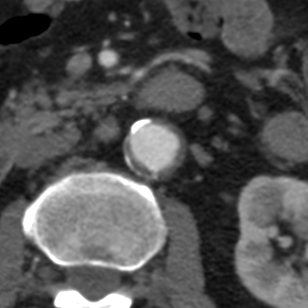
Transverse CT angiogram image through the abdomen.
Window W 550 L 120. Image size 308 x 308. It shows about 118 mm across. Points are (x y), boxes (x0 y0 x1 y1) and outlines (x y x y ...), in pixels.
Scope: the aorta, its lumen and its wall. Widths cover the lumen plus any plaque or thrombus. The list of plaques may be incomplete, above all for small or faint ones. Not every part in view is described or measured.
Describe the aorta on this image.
Abdominal aorta: (126 119 186 179)
- finding: single lumen, without aneurysm or stenosis
- size: diameter about 24 mm
- contrast-filled lumen: (154 146)
- non-calcified plaque or thrombus: (138 165), on the right posterior side; (177 161), on the left side
- calcified plaque: (138 124), on the right anterior side